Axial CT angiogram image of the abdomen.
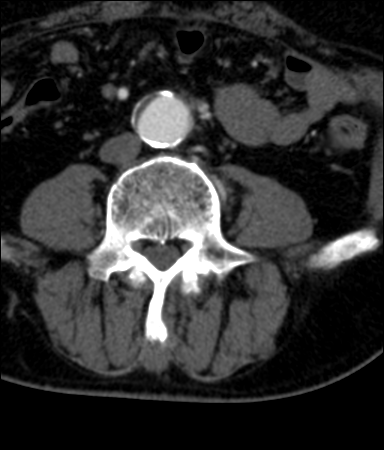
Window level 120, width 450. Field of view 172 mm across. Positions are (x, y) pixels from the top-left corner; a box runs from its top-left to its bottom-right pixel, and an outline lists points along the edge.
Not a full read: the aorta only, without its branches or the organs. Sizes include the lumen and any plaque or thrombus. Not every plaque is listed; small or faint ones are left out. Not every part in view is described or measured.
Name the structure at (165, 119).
Lumen of the abdominal aorta.
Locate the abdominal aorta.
(132, 92)-(189, 147).
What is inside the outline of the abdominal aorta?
Lumen: (165, 119), about 240 HU. Non-calcified plaque or thrombus: (146, 101), on the right anterior side. Wall calcification: (154, 144), on the posterior side; (166, 93), on the anterior side; (177, 141), on the left posterior side.
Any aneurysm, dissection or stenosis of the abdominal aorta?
Single lumen, without aneurysm or stenosis.
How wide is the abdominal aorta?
Diameter about 25 mm.